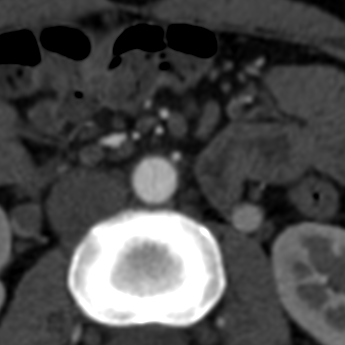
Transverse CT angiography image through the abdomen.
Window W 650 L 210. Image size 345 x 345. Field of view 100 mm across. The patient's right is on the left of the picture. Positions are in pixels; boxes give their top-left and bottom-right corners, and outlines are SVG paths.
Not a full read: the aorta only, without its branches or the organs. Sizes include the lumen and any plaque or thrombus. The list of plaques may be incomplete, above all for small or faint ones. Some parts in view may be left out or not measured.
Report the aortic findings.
Abdominal aorta x1=133 y1=158 x2=174 y2=201: normal, measuring 13 by 12 mm. Patent lumen: about 320 HU.